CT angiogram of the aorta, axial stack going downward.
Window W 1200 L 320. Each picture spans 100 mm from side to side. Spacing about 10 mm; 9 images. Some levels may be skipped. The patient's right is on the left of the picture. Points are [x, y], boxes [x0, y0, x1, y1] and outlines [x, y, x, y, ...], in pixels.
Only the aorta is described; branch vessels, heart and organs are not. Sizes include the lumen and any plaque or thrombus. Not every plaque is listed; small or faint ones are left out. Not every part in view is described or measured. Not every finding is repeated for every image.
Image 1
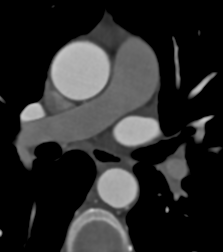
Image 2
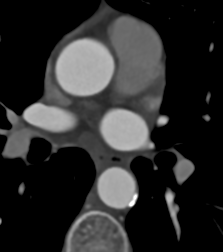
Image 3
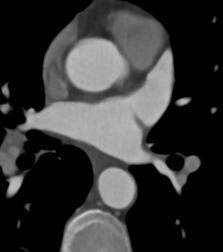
Image 1. Descending aorta [99, 170, 135, 205]: not aneurysmal, dissected or narrowed, diameter about 17 mm.
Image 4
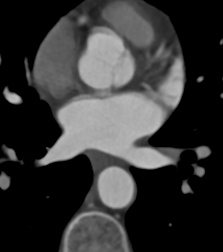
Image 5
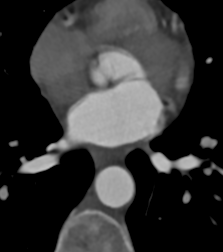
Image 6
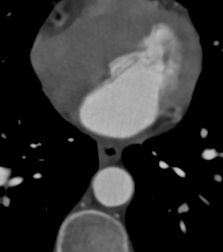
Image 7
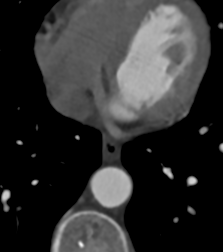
Image 5. Descending aorta [97, 167, 131, 205]: not aneurysmal, dissected or narrowed, about 17 mm across.
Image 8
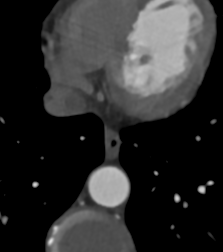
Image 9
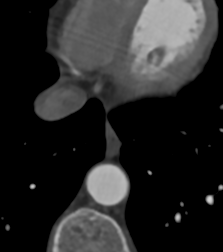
Image 9. Aorta [88, 166, 125, 204]: no aneurysm, dissection or stenosis, about 18 mm across.
Conclusion:
In the parts described, no aneurysm, dissection or stenosis on these images. Calcified plaque.